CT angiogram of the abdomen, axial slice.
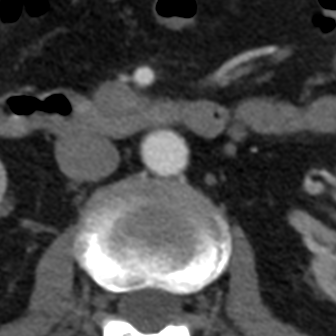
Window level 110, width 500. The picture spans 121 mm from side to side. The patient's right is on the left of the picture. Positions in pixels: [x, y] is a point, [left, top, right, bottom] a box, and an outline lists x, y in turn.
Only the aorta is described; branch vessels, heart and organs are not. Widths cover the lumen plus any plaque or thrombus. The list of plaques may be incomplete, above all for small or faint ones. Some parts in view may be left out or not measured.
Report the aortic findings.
Abdominal aorta outline [158, 133, 176, 135, 185, 148, 185, 163, 175, 173, 158, 173, 143, 156, 143, 144]: single lumen, without aneurysm or stenosis, about 15 mm across. Lumen: near 220 HU.